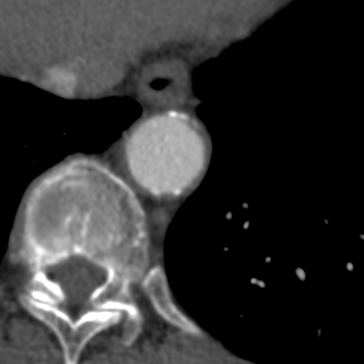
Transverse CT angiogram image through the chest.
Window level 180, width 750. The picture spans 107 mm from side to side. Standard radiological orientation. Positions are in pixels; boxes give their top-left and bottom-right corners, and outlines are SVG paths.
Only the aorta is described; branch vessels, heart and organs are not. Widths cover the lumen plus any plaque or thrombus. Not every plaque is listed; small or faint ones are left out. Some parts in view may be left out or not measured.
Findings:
Descending thoracic aorta x1=126 y1=109 x2=203 y2=193: not aneurysmal, dissected or narrowed, 24 x 22 mm. Calcified plaque: (x=173, y=114), along the anterior wall.
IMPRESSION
No aneurysm, dissection or stenosis here. Atherosclerosis, with calcified plaque.